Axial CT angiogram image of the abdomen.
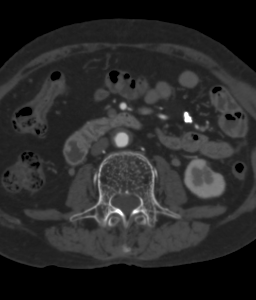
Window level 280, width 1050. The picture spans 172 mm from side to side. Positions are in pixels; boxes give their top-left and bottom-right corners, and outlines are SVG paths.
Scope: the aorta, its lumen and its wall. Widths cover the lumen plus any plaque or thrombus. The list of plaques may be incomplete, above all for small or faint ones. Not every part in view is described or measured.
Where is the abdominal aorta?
x1=111 y1=128 x2=132 y2=147.
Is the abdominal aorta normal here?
Wall thickened by plaque or thrombus, with at most mild narrowing of the lumen.
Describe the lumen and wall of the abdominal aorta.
Lumen: outline M120 132L125 133L128 137L127 143L124 146H118L114 139Z, taking 45% of the vessel's area. Non-calcified wall material: (x=128, y=132), about 50 HU.
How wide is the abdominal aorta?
Diameter about 14 mm.